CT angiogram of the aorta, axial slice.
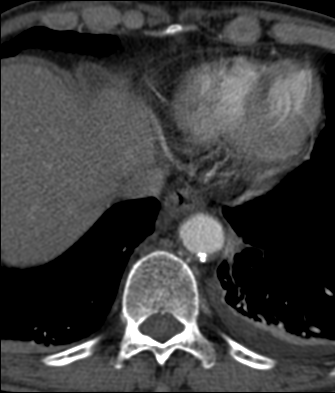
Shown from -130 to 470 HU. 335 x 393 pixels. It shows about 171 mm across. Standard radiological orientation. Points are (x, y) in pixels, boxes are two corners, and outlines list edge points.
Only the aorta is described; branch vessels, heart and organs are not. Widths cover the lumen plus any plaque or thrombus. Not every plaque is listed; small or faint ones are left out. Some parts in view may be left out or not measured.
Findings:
Aorta outline (196, 214) (211, 216) (223, 228) (223, 247) (207, 260) (198, 260) (183, 249) (177, 240) (179, 227): not aneurysmal, dissected or narrowed, about 23 mm across. Patent lumen: near 270 HU. Calcified plaque: (202, 258), on the posterior side.
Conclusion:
No aneurysm, dissection or stenosis here. Aortic wall calcification.